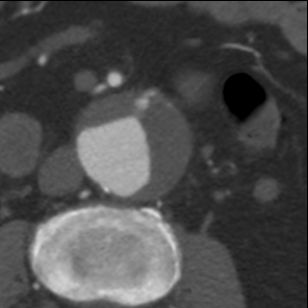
Axial CT angiogram image of the abdomen.
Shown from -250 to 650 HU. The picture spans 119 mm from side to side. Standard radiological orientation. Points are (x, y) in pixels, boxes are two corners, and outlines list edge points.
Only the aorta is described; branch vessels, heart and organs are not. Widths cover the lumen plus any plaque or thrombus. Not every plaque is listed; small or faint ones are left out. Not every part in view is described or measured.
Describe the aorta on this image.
Abdominal aorta: (76, 87)-(193, 199)
- finding: aneurysmal
- size: diameter about 44 mm
- lumen: (115, 155), on the right posterior side
- non-calcified wall material: (169, 140), on the left anterior side